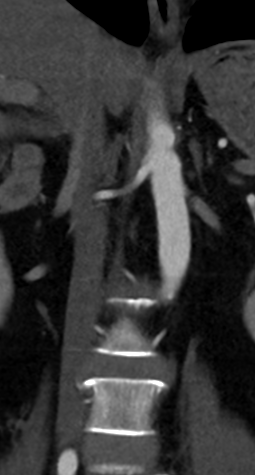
Coronal CT angiography reformat of the abdominal aorta.
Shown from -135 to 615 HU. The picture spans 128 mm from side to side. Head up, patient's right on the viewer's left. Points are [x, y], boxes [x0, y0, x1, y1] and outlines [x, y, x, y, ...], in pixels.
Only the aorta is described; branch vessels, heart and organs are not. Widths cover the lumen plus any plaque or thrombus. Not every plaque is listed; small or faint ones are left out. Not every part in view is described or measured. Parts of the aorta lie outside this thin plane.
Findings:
Abdominal aorta outline [154, 119, 161, 119, 174, 135, 170, 148, 180, 164, 180, 178, 184, 188, 182, 197, 188, 222, 188, 258, 171, 297, 166, 297, 163, 291, 165, 279, 159, 258, 159, 221, 152, 174, 147, 173, 143, 168, 147, 162, 145, 157, 151, 146, 152, 139, 149, 129]: no aneurysm, dissection or stenosis, only partly in this plane.
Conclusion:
No aneurysm, dissection or stenosis here.